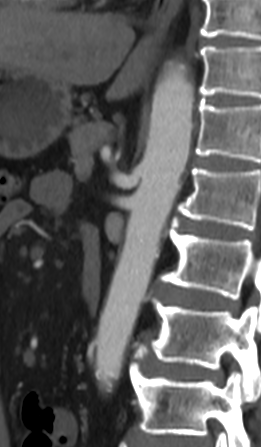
CT angiogram of the abdomen, sagittal view.
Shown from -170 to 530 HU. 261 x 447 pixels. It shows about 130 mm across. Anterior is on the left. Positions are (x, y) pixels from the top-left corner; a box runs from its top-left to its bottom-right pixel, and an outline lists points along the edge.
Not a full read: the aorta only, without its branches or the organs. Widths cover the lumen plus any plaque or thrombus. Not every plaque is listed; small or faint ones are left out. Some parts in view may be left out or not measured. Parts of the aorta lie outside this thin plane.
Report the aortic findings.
Aorta from the diaphragm to the abdominal part outline (171, 60) (185, 60) (196, 85) (189, 87) (188, 153) (177, 177) (181, 186) (174, 190) (159, 228) (157, 253) (126, 335) (118, 376) (98, 379) (101, 321) (126, 245) (132, 203) (143, 181) (152, 105) (159, 91) (155, 85) (167, 69) (165, 62): not aneurysmal, dissected or narrowed, cut off-center by this plane.